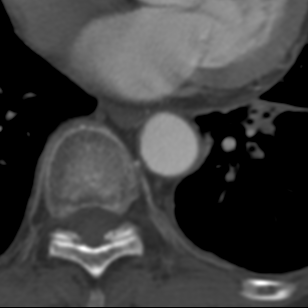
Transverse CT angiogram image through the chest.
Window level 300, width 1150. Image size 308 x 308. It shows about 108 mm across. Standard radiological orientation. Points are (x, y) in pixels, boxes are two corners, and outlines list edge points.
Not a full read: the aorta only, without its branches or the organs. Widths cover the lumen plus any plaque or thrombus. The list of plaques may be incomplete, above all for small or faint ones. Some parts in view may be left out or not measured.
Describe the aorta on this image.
Descending aorta: (140, 113)-(198, 175)
- finding: not aneurysmal, dissected or narrowed
- size: measuring 23 by 21 mm
- patent lumen: near 430 HU